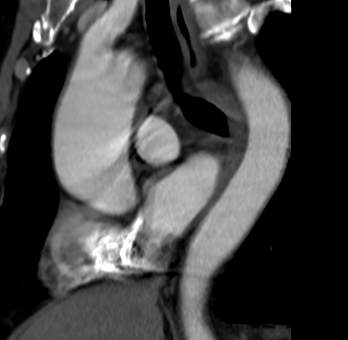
Oblique sagittal (candy-cane) CT angiogram reformat of the thoracic aorta.
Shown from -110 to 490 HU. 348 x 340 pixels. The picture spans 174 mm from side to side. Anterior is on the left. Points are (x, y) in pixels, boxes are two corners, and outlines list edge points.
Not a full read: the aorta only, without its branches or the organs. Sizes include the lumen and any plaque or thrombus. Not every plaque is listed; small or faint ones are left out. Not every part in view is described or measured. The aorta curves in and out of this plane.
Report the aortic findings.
[{"segment": "ascending aorta", "location": "outline (96, 43) (105, 43) (105, 47) (115, 53) (126, 53) (142, 73) (143, 79) (138, 86) (128, 144) (124, 153) (126, 170) (122, 192) (72, 192) (62, 182) (56, 165) (56, 127) (63, 98) (70, 85) (81, 49) (86, 45)", "finding": "borderline in width, below aneurysm size; no dissection or stenosis", "size": "up to about 36 mm wide on this picture"},
{"segment": "descending thoracic aorta", "location": "outline (225, 52) (252, 55) (248, 59) (260, 61) (281, 85) (291, 105) (291, 149) (254, 224) (202, 279) (210, 289) (199, 293) (195, 314) (212, 320) (203, 328) (210, 339) (189, 339) (188, 257) (250, 141) (239, 90) (219, 76) (228, 69) (218, 66)", "finding": "no aneurysm, dissection or stenosis", "size": "only partly in this plane", "non-calcified plaque or thrombus": "(204, 322); (236, 63); (287, 150)"}]